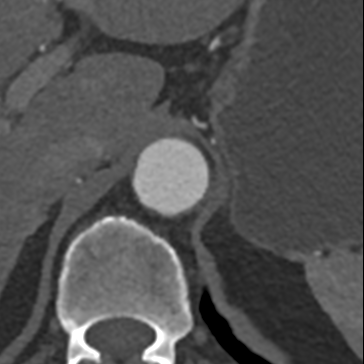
Axial CT angiogram image of the aorta.
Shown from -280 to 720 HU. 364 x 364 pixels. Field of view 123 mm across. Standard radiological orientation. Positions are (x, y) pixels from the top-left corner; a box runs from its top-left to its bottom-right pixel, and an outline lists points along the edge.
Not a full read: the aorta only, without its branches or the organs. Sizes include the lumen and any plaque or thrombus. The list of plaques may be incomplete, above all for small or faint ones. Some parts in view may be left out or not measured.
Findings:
Aorta outline (162, 139) (178, 139) (192, 145) (206, 165) (206, 186) (202, 196) (178, 212) (160, 212) (148, 206) (136, 190) (136, 169) (142, 153): not aneurysmal, dissected or narrowed, measuring 25 by 24 mm.
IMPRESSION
No aneurysm, dissection or stenosis here.